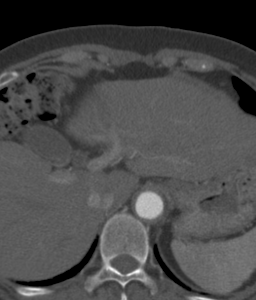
CT angiography of the aorta, axial slice.
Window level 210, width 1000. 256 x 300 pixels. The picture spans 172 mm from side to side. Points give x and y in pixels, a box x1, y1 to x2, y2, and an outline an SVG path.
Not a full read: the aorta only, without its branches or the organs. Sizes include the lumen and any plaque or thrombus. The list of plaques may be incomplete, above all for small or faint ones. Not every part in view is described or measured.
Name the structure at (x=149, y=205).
Contrast-filled lumen of the aorta.
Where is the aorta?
x1=132 y1=191 x2=162 y2=218.
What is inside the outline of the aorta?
Contrast-filled lumen: about 430 HU.
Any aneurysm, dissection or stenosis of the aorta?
Single lumen, without aneurysm or stenosis.
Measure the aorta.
Measuring 22 by 19 mm.